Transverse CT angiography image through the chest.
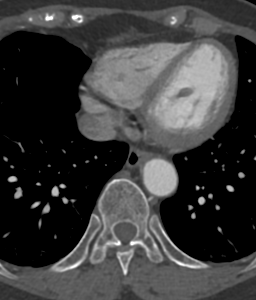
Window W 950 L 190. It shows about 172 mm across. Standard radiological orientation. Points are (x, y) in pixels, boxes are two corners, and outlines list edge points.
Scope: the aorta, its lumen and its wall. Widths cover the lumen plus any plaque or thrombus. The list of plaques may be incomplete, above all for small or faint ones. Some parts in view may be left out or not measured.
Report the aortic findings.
Descending thoracic aorta outline (152, 159) (164, 160) (174, 169) (176, 183) (174, 188) (167, 194) (154, 194) (144, 183) (143, 170) (145, 164): not aneurysmal, dissected or narrowed, about 22 mm wide, cut at a slant. Patent lumen: about 390 HU.